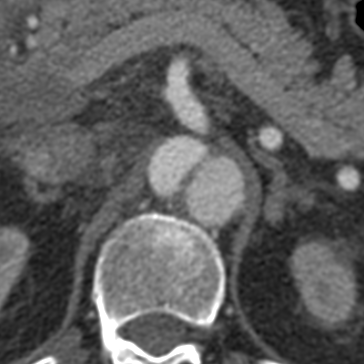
CT angiography of the aorta, axial slice.
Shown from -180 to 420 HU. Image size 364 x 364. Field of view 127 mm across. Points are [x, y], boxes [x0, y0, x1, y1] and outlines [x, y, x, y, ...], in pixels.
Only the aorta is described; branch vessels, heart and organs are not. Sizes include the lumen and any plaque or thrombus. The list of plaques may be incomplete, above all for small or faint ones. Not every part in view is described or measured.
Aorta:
Aorta [148, 136, 247, 224]: dissected, with a true and a false lumen, 39 x 25 mm. True lumen: outline [174, 136, 199, 138, 208, 149, 194, 169, 180, 181, 180, 189, 169, 198, 152, 189, 148, 181, 148, 164, 154, 150, 166, 138], along the right anterior wall, near 240 HU. False lumen: outline [205, 153, 230, 158, 244, 176, 246, 198, 222, 224, 203, 224, 189, 214, 184, 199, 184, 186, 194, 178, 193, 171], on the left posterior side, about 200 HU.
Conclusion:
Dissection of the aorta.